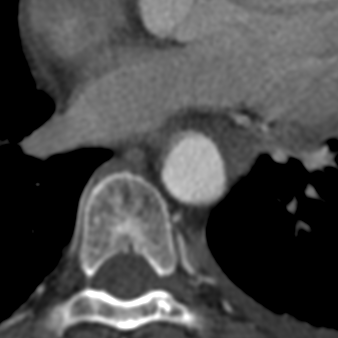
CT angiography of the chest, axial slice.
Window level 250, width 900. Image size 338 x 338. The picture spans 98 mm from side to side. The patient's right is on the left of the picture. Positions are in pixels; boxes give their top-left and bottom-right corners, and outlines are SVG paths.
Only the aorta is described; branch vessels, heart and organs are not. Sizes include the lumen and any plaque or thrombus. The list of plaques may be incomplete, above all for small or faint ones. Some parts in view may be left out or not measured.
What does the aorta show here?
Descending aorta: x1=163 y1=132 x2=224 y2=203
- finding: no aneurysm, dissection or stenosis
- size: measuring 21 by 18 mm